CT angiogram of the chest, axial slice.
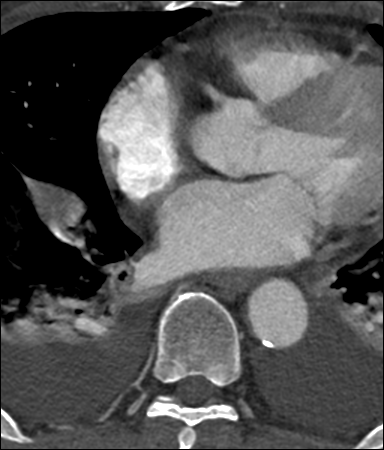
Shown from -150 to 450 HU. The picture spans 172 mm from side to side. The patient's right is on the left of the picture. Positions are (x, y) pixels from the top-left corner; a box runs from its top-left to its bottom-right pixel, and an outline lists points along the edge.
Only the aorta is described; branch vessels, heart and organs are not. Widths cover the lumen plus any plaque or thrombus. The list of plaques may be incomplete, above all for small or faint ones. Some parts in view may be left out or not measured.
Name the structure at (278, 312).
Contrast-filled lumen of the descending aorta.
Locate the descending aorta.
(245, 279)-(306, 347).
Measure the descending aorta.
About 29 mm across.
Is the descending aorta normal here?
No aneurysm, dissection or stenosis.
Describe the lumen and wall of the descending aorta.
Contrast-filled lumen: about 230 HU. Calcified plaque: (268, 344), along the posterior wall.